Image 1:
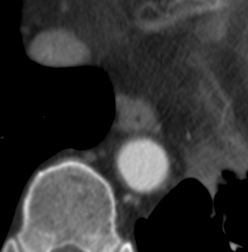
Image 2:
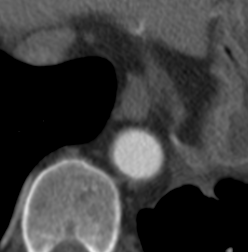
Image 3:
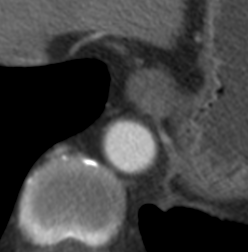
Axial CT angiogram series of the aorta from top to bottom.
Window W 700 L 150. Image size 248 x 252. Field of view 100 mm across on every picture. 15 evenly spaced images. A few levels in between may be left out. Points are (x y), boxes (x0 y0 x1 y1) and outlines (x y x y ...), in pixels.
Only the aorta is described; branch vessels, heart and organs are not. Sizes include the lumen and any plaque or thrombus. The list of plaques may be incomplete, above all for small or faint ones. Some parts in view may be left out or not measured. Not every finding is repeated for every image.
Image 1. Descending aorta (117 139 166 191): no aneurysm, dissection or stenosis, about 21 mm across.
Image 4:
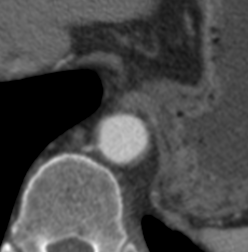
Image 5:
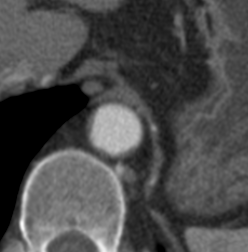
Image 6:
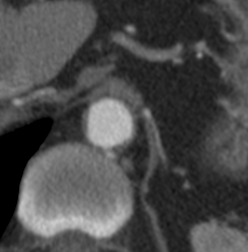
Image 5. Aorta (91 104 140 155): single lumen, without aneurysm or stenosis, 21 x 20 mm.
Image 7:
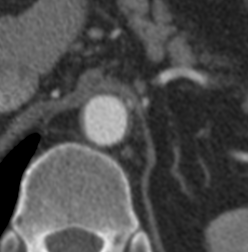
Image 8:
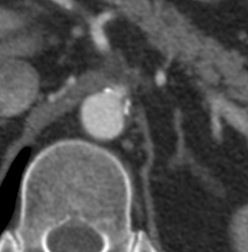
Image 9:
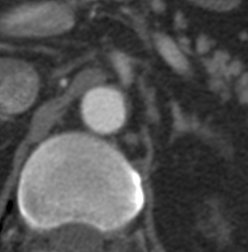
Image 9. Aorta (82 86 125 133): not aneurysmal, dissected or narrowed, diameter about 19 mm.
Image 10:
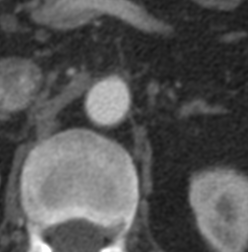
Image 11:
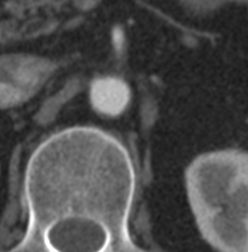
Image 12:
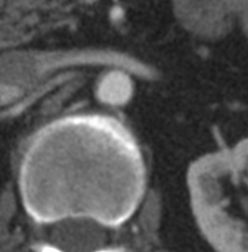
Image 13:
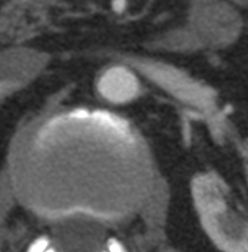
Image 13. Abdominal aorta (97 68 136 102): not aneurysmal, dissected or narrowed, 16 x 14 mm.
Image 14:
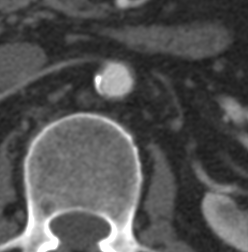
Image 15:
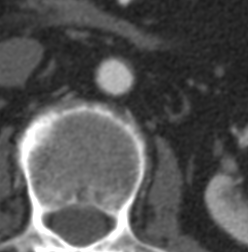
Image 14. Abdominal aorta (94 63 131 97): not aneurysmal, dissected or narrowed, about 15 mm across. Contrast-filled lumen: (117 78). Wall calcification: (98 79), on the right side.
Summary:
No aneurysm, dissection or stenosis on these images. Atherosclerosis, with aortic wall calcification.